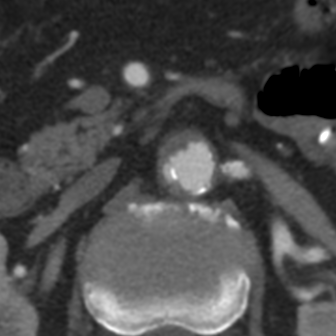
CT angiography of the abdomen, axial slice.
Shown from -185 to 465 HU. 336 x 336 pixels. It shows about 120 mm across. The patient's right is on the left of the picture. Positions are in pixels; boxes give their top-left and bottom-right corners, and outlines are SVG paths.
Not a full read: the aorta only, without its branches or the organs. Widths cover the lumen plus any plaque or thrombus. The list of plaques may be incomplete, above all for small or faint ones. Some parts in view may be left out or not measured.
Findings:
Abdominal aorta x1=157 y1=133 x2=216 y2=198: not aneurysmal, dissected or narrowed, 23 x 21 mm. Contrast-filled lumen: outline M191 142H202L212 161L210 179L198 194L184 188L178 179H169L163 171L164 166Z, about 260 HU. Non-calcified plaque or thrombus: outline M162 175L178 184L189 196L184 198L168 190L162 184Z, on the right posterior side; outline M184 133H195L199 139L173 154L159 169L157 160L162 147Z, on the right anterior side.
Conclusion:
No aneurysm, dissection or stenosis here. Non-calcified plaque or thrombus.